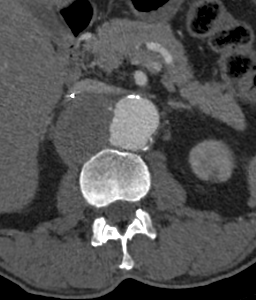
CT angiogram of the abdomen, axial slice.
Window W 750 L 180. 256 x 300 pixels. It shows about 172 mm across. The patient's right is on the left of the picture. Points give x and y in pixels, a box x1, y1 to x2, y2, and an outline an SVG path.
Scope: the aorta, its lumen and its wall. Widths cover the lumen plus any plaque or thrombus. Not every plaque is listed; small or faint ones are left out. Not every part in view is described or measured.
FINDINGS
Abdominal aorta outline M84 93H98L109 98L120 95H139L150 102L156 110L158 122L148 149L146 151L130 152L104 148L88 159L71 158L61 152L53 140V120L59 110L68 101Z: aneurysmal dilatation, measuring 73 by 44 mm. Contrast-filled lumen: outline M125 98L128 102L137 100L143 101L146 99L154 106L158 116L156 128L146 139L143 146L135 150L122 147L119 144L115 145L111 143L109 139L112 133L110 131V126L115 116L114 110L117 107L116 104Z, on the left side. Non-calcified plaque or thrombus: outline M84 93H98L110 99L120 95L126 96L115 104L113 110L108 107L105 112L114 113L109 126L110 143L132 151L104 147L88 159H75L59 150L52 136L53 120L68 101Z, along the right wall, about 60 HU. Wall calcification: (x=131, y=96), along the left anterior wall; (x=145, y=148), along the left posterior wall.
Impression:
Aneurysm of the abdominal aorta. Calcified and non-calcified wall material.